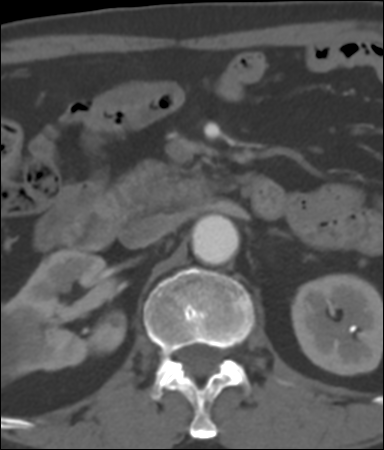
Axial CT angiogram image of the abdomen.
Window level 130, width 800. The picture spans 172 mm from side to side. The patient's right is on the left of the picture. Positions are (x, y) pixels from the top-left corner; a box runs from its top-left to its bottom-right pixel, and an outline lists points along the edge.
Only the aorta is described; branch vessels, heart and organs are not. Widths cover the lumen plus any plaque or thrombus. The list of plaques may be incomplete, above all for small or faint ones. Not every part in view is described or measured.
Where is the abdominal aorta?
Outline (210, 216) (225, 219) (236, 236) (236, 245) (224, 260) (206, 260) (195, 248) (195, 230).
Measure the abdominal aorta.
21 x 19 mm.
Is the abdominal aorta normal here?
Not aneurysmal, dissected or narrowed.
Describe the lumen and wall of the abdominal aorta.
Contrast-filled lumen: near 300 HU.